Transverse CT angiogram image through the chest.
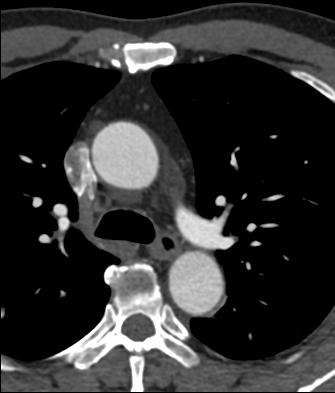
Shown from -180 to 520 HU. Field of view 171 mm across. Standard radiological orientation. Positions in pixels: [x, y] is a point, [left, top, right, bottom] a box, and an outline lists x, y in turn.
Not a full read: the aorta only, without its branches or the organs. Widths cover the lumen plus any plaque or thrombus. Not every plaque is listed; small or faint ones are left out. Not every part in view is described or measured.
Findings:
Ascending aorta outline [118, 122, 132, 123, 138, 126, 150, 138, 155, 148, 158, 166, 155, 176, 146, 186, 124, 188, 107, 182, 96, 171, 92, 155, 94, 139, 109, 124]: not aneurysmal, dissected or narrowed, diameter about 34 mm.
Descending thoracic aorta outline [187, 252, 200, 252, 210, 257, 222, 279, 222, 293, 219, 299, 210, 309, 202, 313, 187, 312, 180, 307, 174, 301, 169, 288, 170, 270, 174, 262]: single lumen, without aneurysm or stenosis, about 30 mm across. Contrast-filled lumen: about 330 HU.
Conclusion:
No aneurysm, dissection or stenosis here.